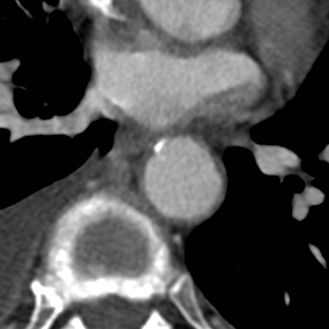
Axial CT angiography image of the chest.
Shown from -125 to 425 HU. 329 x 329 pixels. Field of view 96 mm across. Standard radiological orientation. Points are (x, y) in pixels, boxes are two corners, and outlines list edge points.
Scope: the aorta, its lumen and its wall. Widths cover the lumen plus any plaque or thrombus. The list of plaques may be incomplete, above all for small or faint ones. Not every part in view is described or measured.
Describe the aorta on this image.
Descending thoracic aorta outline (159, 137) (190, 137) (218, 158) (225, 174) (225, 188) (208, 214) (192, 221) (178, 221) (164, 216) (145, 197) (145, 163) (150, 146): single lumen, without aneurysm or stenosis, about 25 mm across. Wall calcification: (158, 147), along the right anterior wall.